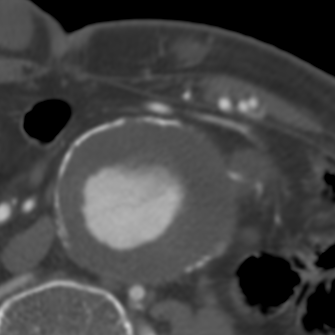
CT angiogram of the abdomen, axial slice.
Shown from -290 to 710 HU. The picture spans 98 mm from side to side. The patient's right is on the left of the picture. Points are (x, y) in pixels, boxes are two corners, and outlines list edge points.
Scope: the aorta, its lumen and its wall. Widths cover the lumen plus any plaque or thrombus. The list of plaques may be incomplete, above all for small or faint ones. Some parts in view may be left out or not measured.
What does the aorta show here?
Abdominal aorta: (51, 113)-(234, 280)
- finding: aneurysm
- size: about 52 mm across
- contrast-filled lumen: outline (114, 166) (131, 171) (162, 168) (181, 187) (175, 217) (153, 241) (119, 250) (98, 241) (86, 227) (81, 210) (84, 184) (100, 168), near 370 HU
- non-calcified plaque or thrombus: (203, 180), near 30 HU